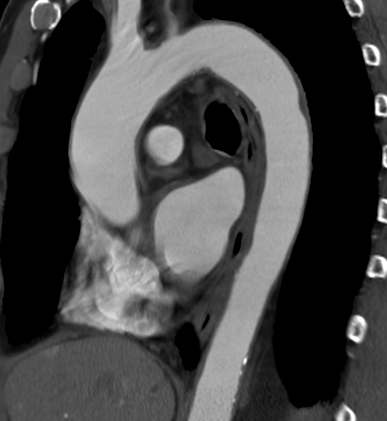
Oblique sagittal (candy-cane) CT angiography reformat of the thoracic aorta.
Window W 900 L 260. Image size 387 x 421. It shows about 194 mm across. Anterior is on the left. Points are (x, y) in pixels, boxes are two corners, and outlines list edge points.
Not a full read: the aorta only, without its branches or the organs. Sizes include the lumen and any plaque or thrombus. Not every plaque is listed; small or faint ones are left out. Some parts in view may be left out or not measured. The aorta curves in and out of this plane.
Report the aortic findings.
Aorta from the ascending part to the diaphragm (70, 19)-(311, 420): borderline calibre in the ascending part; not dissected or narrowed, up to about 36 mm wide on this picture. Non-calcified plaque or thrombus: (143, 34); (217, 21); (235, 405). Calcified plaque: (245, 361).